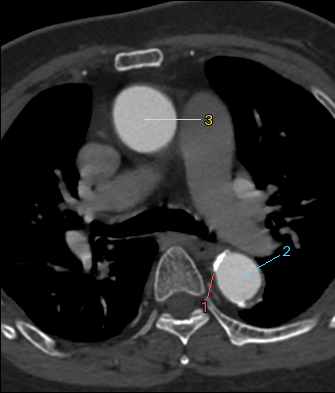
Transverse CT angiogram image through the chest.
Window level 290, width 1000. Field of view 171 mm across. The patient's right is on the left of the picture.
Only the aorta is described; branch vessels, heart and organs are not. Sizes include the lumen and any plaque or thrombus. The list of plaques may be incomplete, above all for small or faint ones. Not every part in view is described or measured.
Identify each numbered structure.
1. Calcified plaque in the descending aorta.
2. Patent lumen of the descending aorta.
3. Patent lumen of the ascending aorta.
No aneurysm, dissection or stenosis here. Aortic wall calcification.